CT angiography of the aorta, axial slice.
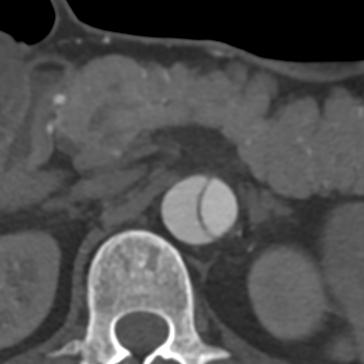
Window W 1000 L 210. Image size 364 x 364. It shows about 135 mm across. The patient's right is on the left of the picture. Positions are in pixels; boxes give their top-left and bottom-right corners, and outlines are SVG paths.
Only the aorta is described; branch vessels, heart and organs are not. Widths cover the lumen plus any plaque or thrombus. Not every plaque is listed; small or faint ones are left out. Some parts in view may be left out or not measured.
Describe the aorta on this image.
Aorta outline M192 176L216 177L233 193L236 201L234 222L220 236L208 242L190 243L178 238L167 227L161 212L167 192L176 183Z: dissected, with a true and a false lumen, about 26 mm across. True lumen: outline M213 177L233 193L236 216L220 236H214L209 241L202 231L204 226L197 200L203 194L201 189L205 179Z, on the left side, about 390 HU. False lumen: outline M192 176L205 177L196 200L195 217L198 229L205 235V242L178 238L167 227L161 212L167 192L176 183Z, along the right wall, near 330 HU.